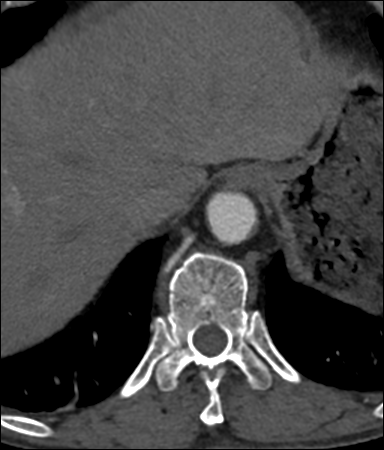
Axial CT angiogram image of the aorta.
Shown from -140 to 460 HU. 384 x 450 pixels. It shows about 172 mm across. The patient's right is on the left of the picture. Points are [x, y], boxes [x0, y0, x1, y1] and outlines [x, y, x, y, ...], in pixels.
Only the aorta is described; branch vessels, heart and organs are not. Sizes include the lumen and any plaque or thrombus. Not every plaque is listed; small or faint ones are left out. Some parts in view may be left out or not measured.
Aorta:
Aorta outline [218, 195, 237, 195, 251, 204, 254, 221, 240, 239, 221, 239, 213, 230, 210, 222, 210, 203]: single lumen, without aneurysm or stenosis, diameter about 21 mm. Contrast-filled lumen: about 240 HU.
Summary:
No aneurysm, dissection or stenosis here.